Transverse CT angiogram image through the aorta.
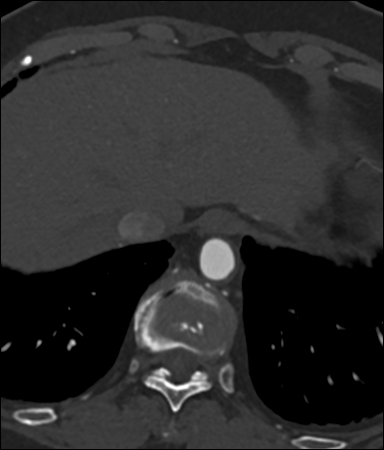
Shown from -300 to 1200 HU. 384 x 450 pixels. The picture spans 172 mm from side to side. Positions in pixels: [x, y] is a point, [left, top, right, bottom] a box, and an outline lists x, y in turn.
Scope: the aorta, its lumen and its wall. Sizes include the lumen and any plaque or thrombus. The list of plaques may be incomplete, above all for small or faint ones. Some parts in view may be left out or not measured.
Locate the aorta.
[200, 239, 234, 279].
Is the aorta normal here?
No aneurysm, dissection or stenosis.
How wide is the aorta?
19 x 16 mm.
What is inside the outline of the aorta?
Patent lumen: near 710 HU.